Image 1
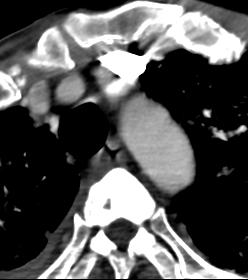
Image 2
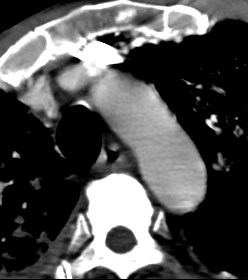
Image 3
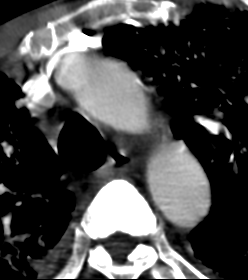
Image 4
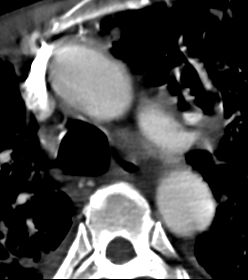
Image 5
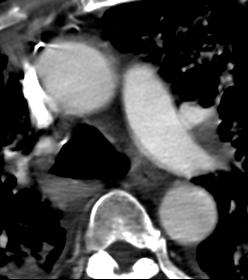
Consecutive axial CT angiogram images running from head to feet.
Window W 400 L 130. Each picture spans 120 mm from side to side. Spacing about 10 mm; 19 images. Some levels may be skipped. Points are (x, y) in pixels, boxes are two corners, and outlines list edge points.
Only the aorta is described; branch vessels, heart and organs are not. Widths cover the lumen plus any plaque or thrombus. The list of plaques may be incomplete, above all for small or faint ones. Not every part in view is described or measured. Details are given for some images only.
Image 5. Ascending aorta outline (83, 36) (96, 37) (113, 48) (120, 65) (119, 79) (112, 96) (104, 104) (84, 114) (67, 114) (52, 107) (37, 92) (34, 85) (34, 65) (55, 40) (69, 42): borderline calibre; not dissected or narrowed, about 37 mm wide, cut at a slant. Non-calcified plaque or thrombus: (106, 49), along the left anterior wall. Descending aorta outline (176, 184) (189, 184) (205, 190) (215, 203) (216, 218) (213, 225) (199, 240) (180, 242) (173, 239) (161, 223) (164, 197): not aneurysmal, dissected or narrowed, diameter about 28 mm.
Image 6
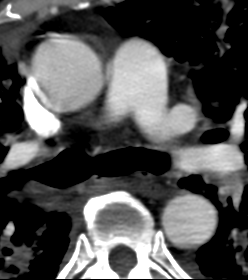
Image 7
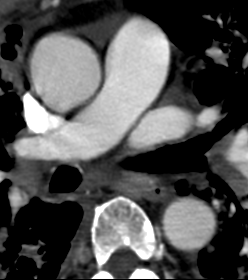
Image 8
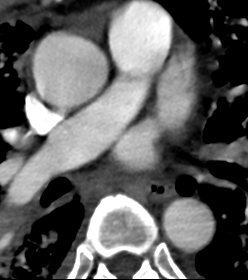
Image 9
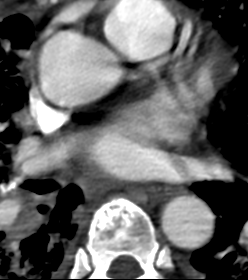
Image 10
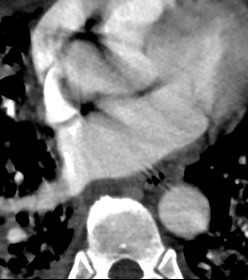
Image 9. Proximal ascending aorta outline (62, 31) (79, 32) (84, 37) (105, 46) (115, 54) (116, 64) (122, 70) (122, 78) (102, 95) (73, 107) (57, 104) (49, 99) (40, 87) (40, 71) (38, 70) (40, 54) (46, 44): borderline calibre; not dissected or narrowed, about 36 mm wide, cut at a slant. Descending aorta outline (182, 194) (193, 195) (212, 212) (212, 232) (196, 247) (177, 246) (167, 237) (161, 226) (164, 208) (171, 200): single lumen, without aneurysm or stenosis, diameter about 25 mm.
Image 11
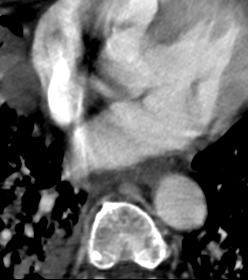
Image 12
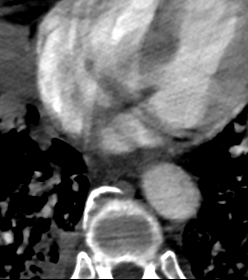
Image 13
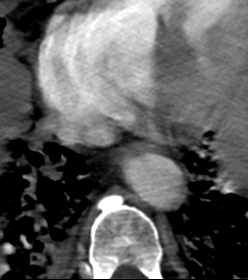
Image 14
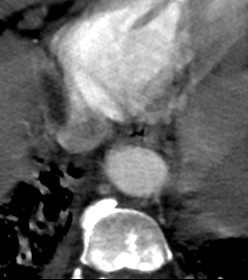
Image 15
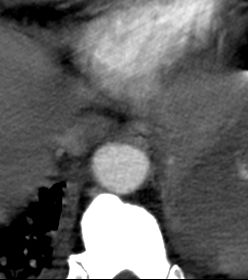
Image 15. Descending aorta outline (107, 143) (136, 146) (147, 157) (148, 169) (144, 179) (130, 192) (113, 193) (96, 183) (89, 175) (88, 162) (91, 155): no aneurysm, dissection or stenosis, short axis about 24 mm (oblique cut).
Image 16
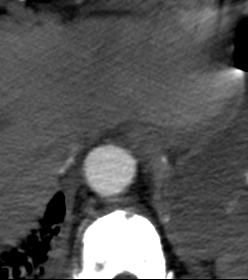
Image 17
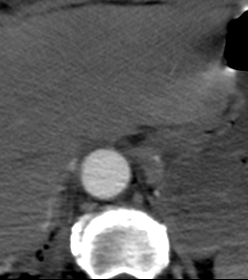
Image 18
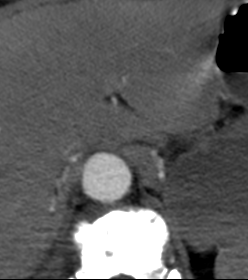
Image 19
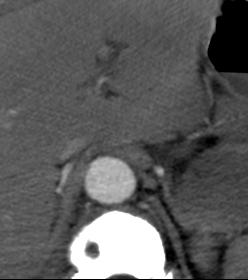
Image 19. Aorta outline (99, 157) (117, 158) (133, 172) (133, 190) (127, 197) (116, 203) (105, 203) (94, 199) (85, 187) (85, 172): no aneurysm, dissection or stenosis, diameter about 24 mm.
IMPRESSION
Borderline calibre of the ascending aorta, seen from images 5 to 9. No dissection or stenosis on these images. Atherosclerosis, with non-calcified plaque or thrombus.